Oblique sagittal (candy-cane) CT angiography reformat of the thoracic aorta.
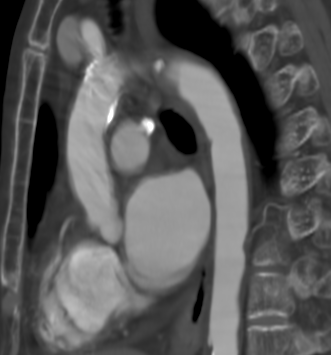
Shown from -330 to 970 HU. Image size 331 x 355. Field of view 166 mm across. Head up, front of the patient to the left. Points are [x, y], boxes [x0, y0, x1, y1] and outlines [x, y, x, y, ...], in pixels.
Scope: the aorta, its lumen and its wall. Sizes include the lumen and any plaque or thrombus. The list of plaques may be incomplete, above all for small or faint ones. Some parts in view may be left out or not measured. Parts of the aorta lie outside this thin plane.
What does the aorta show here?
Aorta from the ascending part to the arch [67, 46, 126, 212]: single lumen, without aneurysm or stenosis, greatest width here about 22 mm. Non-calcified plaque or thrombus: [109, 50]. Wall calcification: [91, 66]; [110, 116].
Aorta from the arch to the diaphragm outline [156, 51, 191, 53, 210, 66, 226, 87, 246, 139, 251, 207, 247, 208, 242, 246, 239, 290, 245, 293, 236, 331, 239, 354, 203, 354, 204, 348, 213, 346, 207, 307, 213, 292, 217, 229, 213, 166, 195, 109, 154, 68]: not aneurysmal, dissected or narrowed, greatest width here about 20 mm. Non-calcified plaque or thrombus: [173, 56]; [241, 299]; [245, 146]. Wall calcification: [213, 354].